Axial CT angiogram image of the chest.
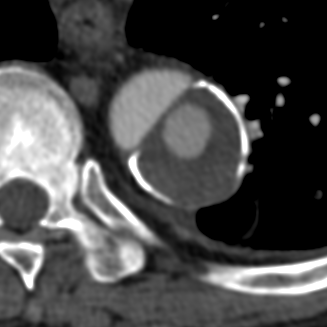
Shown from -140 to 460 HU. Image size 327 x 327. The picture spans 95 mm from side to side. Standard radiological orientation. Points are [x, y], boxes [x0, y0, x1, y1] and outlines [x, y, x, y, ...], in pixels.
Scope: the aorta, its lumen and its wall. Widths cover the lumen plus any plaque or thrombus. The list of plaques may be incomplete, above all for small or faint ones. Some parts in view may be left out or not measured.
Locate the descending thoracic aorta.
Outline [144, 70, 177, 70, 204, 80, 220, 89, 241, 113, 250, 165, 231, 191, 194, 203, 160, 201, 129, 173, 122, 149, 110, 131, 110, 106, 120, 89].
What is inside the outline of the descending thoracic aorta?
True lumen: outline [144, 70, 177, 70, 189, 75, 191, 81, 146, 136, 130, 150, 122, 150, 110, 131, 110, 106, 120, 89], on the right anterior side. False lumen: outline [186, 104, 204, 110, 211, 127, 204, 147, 194, 157, 176, 155, 163, 138, 166, 119], near 160 HU. Non-calcified plaque or thrombus: outline [196, 89, 208, 91, 229, 110, 236, 124, 238, 152, 231, 180, 219, 194, 203, 201, 180, 203, 164, 198, 145, 182, 138, 166, 140, 143, 163, 117, 162, 138, 167, 147, 180, 158, 198, 156, 212, 131, 209, 119, 204, 109, 176, 102, 185, 91], on the left posterior side, near 30 HU. Wall calcification: [132, 163], along the right posterior wall; [221, 95], along the left wall.
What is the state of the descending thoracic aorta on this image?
Dissected, with a true and a false lumen.
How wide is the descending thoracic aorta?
44 x 36 mm.